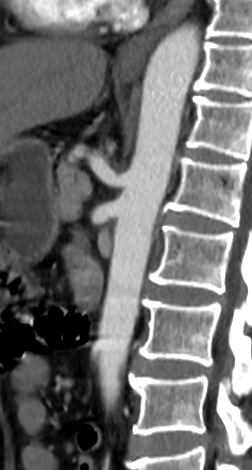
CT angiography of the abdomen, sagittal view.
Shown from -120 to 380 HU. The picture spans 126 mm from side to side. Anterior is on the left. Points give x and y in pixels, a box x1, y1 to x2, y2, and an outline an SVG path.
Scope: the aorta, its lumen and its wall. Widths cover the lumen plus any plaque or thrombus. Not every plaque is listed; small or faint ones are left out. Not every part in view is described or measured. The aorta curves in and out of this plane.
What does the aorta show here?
[{"segment": "aorta from the diaphragm to the abdominal part", "location": "outline M181 29L194 30L198 48L194 70L183 97L167 183L152 222L120 383L113 398H106L97 342L115 247L118 217L113 214L114 203L125 188L117 184L118 177L130 169L136 153L152 57L167 37Z", "finding": "single lumen, without aneurysm or stenosis", "size": "greatest width here about 21 mm"}]